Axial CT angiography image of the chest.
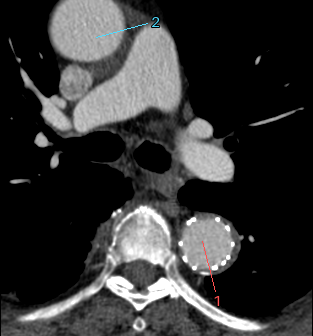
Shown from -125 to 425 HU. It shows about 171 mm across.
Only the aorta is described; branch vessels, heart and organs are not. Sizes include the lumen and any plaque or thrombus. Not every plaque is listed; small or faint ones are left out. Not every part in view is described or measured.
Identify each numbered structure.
1. Lumen of the descending aorta.
2. Lumen of the ascending aorta.
Borderline calibre of the ascending aorta.